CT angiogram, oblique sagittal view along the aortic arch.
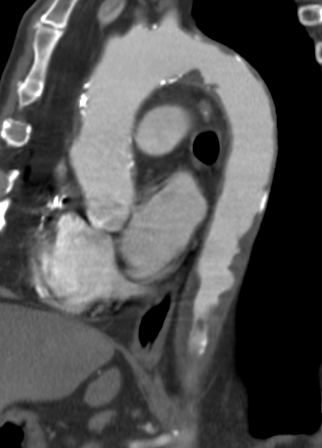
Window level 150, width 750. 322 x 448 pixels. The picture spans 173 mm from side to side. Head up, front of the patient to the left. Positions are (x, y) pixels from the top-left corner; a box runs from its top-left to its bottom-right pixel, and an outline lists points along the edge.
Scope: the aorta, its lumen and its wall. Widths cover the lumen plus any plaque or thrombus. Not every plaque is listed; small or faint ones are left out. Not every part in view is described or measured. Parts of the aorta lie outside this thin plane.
FINDINGS
Aorta from the ascending part to the descending thoracic part outline (140, 23) (206, 37) (245, 61) (266, 89) (275, 115) (274, 166) (235, 287) (187, 288) (218, 203) (231, 138) (224, 107) (203, 85) (179, 79) (152, 90) (140, 103) (130, 144) (132, 204) (86, 204) (71, 163) (75, 129) (82, 127) (75, 124) (82, 86) (109, 38): no dissection or stenosis seen; the true width is hard to judge on this cut, up to about 34 mm wide on this picture. Non-calcified plaque or thrombus: outline (190, 70) (198, 70) (205, 84) (199, 85) (182, 81) (180, 76) (185, 77); outline (194, 273) (200, 277) (199, 287) (188, 286); outline (256, 214) (259, 215) (257, 226) (251, 240) (245, 247) (246, 255) (240, 266) (238, 279) (235, 281) (229, 266) (233, 256) (240, 250) (238, 240) (251, 227). Wall calcification: (82, 102); (238, 59); (262, 205).
Descending thoracic aorta outline (188, 288) (232, 288) (223, 307) (223, 318) (213, 335) (214, 343) (208, 351) (211, 354) (202, 365) (202, 373) (193, 377) (193, 383) (190, 383) (189, 377) (187, 383) (187, 378) (180, 371) (180, 349) (175, 345) (178, 342) (176, 335) (181, 303): non-enhancing wall thickening beside a narrowed lumen, up to about 22 mm wide on this picture. Contrast-filled lumen: outline (204, 329) (206, 336) (200, 337) (202, 344) (200, 348) (191, 348) (190, 334) (193, 333) (194, 335) (197, 331) (200, 332); outline (200, 288) (223, 288) (224, 290) (218, 295) (218, 303) (209, 309) (209, 315) (205, 318) (198, 318) (194, 322) (193, 306). Wall thickening: (191, 365). Wall calcification: (203, 343).
Conclusion:
Non-enhancing wall thickening of the descending thoracic aorta. Calcified plaque and non-calcified plaque or thrombus.